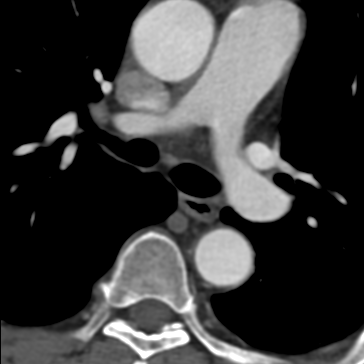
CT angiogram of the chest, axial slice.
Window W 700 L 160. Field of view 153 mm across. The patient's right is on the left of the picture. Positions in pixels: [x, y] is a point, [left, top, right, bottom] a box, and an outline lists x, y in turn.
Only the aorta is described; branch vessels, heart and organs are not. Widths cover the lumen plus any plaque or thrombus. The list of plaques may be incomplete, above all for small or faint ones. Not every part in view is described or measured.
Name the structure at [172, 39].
Lumen of the ascending aorta.
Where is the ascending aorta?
[133, 0, 212, 81].
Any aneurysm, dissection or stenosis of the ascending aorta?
Single lumen, without aneurysm or stenosis.
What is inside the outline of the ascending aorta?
Lumen: about 360 HU.
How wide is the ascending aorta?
Partly outside the picture.
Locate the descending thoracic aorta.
[195, 230, 250, 285].
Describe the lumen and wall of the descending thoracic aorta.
Lumen: about 350 HU.
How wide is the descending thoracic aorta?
24 x 23 mm.
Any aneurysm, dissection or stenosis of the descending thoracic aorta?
No aneurysm, dissection or stenosis.